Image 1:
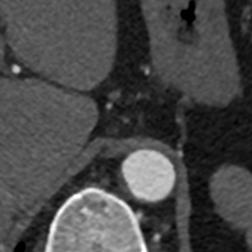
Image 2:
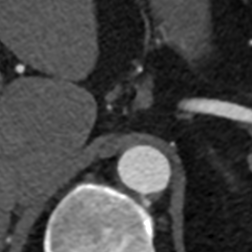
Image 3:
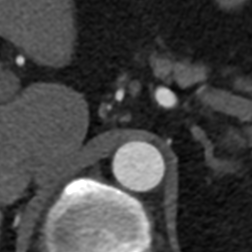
Axial CT angiogram series of the aorta from top to bottom.
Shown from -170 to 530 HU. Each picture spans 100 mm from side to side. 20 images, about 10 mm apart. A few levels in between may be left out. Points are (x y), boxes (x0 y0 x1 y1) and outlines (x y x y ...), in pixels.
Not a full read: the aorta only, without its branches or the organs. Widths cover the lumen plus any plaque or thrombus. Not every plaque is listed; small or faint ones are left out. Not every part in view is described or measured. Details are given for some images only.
Image 2. Aorta (118 145 169 193): no aneurysm, dissection or stenosis, measuring 22 by 19 mm.
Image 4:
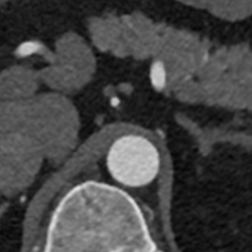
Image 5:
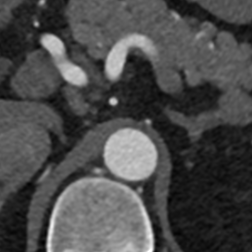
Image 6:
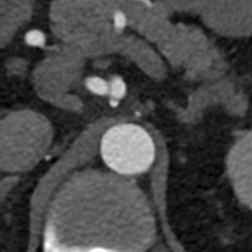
Image 6. Aorta (101 123 154 175): no aneurysm, dissection or stenosis, diameter about 22 mm.
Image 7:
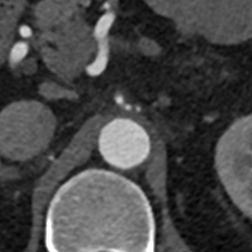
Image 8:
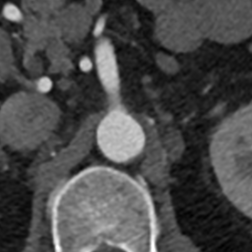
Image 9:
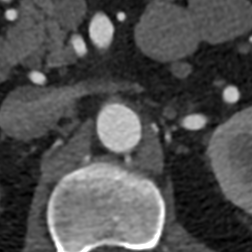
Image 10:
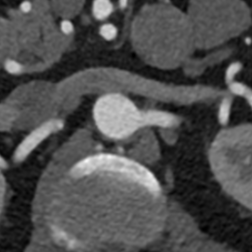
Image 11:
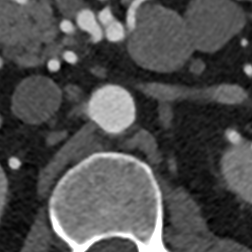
Image 9. Aorta (97 103 140 151): single lumen, without aneurysm or stenosis, measuring 21 by 17 mm.
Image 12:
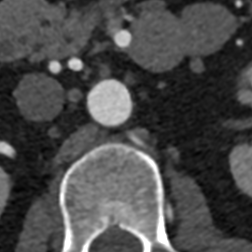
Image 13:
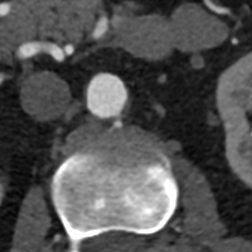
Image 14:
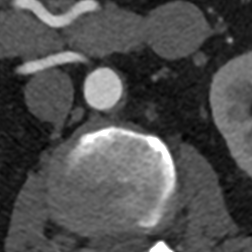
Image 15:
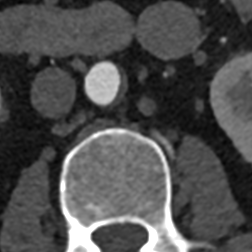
Image 13. Abdominal aorta (87 73 127 117): single lumen, without aneurysm or stenosis, measuring 18 by 16 mm.
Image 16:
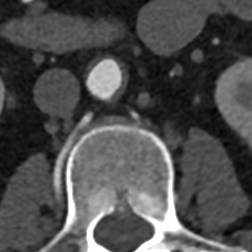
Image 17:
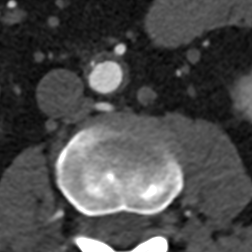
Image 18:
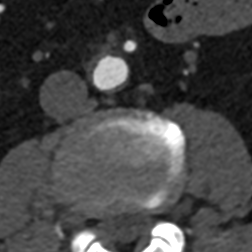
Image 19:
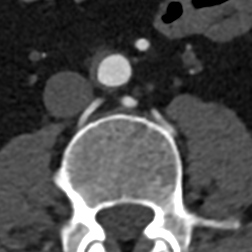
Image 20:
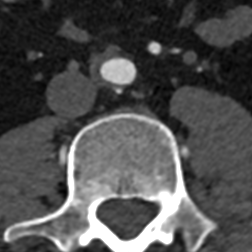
Image 18. Abdominal aorta (92 56 127 89): no aneurysm, dissection or stenosis, 15 x 13 mm.
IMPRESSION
No aneurysm, dissection or stenosis on these images. Atherosclerosis, with non-calcified plaque or thrombus.